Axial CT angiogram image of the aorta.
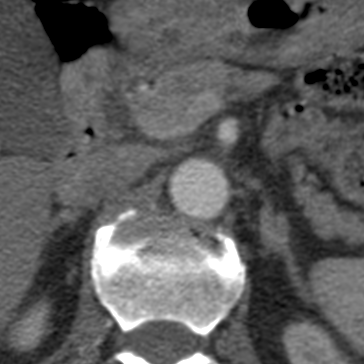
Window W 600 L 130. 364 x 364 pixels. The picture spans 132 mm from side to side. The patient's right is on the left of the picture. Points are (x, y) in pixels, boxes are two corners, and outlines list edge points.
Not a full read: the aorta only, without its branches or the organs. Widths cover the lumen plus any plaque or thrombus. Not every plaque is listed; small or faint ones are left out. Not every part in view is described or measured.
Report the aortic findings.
[{"segment": "aorta", "location": "(171, 161)-(226, 217)", "finding": "no aneurysm, dissection or stenosis", "size": "22 x 20 mm"}]